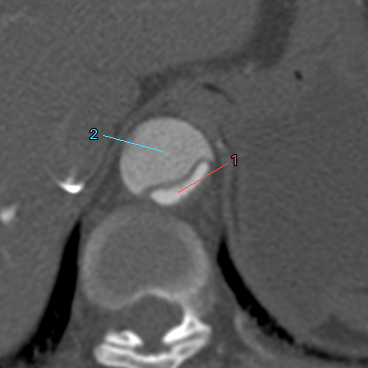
Transverse CT angiography image through the aorta.
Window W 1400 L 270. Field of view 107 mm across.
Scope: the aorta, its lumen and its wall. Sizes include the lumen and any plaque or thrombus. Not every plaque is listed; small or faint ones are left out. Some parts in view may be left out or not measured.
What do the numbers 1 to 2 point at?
1. True lumen of the aorta.
2. False lumen of the aorta.
Dissection of the aorta.